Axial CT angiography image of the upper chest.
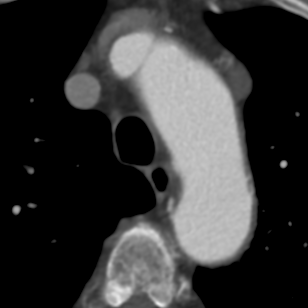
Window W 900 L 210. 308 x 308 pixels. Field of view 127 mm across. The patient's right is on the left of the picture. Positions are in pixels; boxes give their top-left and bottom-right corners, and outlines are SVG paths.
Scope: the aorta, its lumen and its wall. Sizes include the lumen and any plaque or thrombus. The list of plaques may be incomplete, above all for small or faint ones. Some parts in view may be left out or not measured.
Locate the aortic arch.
Outline M135 32H149L158 39L174 42L211 68L231 94L242 164L250 175L253 195L247 234L229 257L200 262L178 243L173 211L180 203L183 182L136 79L131 75L120 77L110 62L115 42Z.
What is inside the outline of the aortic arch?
Patent lumen: near 420 HU.
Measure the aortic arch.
Cut lengthwise, about 33 mm wide.
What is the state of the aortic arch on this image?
Not aneurysmal, dissected or narrowed.